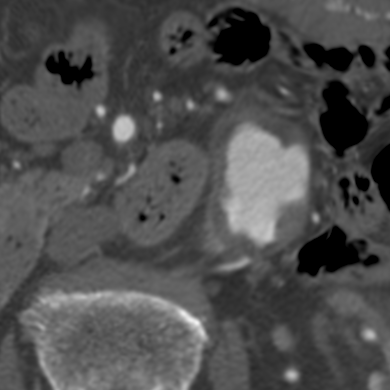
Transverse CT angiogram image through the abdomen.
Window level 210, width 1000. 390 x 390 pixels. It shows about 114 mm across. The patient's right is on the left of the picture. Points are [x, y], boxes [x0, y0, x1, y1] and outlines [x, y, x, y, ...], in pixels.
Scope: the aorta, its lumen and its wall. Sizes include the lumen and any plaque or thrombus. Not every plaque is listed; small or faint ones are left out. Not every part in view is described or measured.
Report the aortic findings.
Abdominal aorta [204, 110, 309, 267]: aneurysm, about 31 mm wide, cut at a slant. Contrast-filled lumen: outline [241, 124, 253, 124, 274, 135, 285, 149, 299, 144, 309, 161, 304, 200, 281, 209, 276, 238, 260, 246, 244, 233, 232, 233, 222, 209, 222, 198, 227, 196, 227, 145], about 360 HU. Non-calcified plaque or thrombus: outline [232, 110, 281, 119, 304, 138, 302, 144, 284, 147, 274, 134, 258, 125, 241, 123, 228, 140, 224, 186, 217, 210, 232, 234, 251, 239, 258, 246, 251, 258, 236, 258, 220, 251, 204, 231, 204, 216, 213, 194, 209, 187, 213, 122, 223, 112], on the right anterior side; outline [290, 204, 306, 208, 300, 234, 285, 249, 269, 249, 268, 244, 278, 236, 278, 220], on the left posterior side.